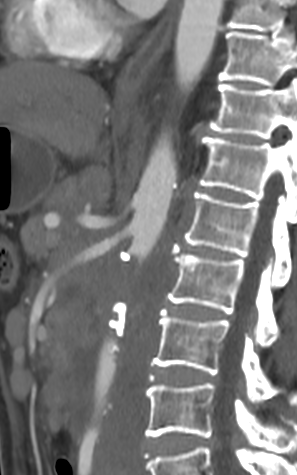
CT angiography of the abdomen, sagittal view.
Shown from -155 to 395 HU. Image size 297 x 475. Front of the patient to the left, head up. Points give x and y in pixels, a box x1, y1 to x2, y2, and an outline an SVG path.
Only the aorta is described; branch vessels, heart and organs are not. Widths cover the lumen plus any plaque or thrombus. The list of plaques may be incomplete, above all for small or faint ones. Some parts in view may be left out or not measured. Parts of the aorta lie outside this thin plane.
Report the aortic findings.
Aorta from the descending thoracic part to the abdominal part outline M186 0H222L211 47L193 78L191 92L184 97L175 130L180 139L178 187L170 191L155 240L145 255H138L129 229L136 212L134 194L141 187L156 139L168 130L175 83L181 79L178 33Z: not aneurysmal, dissected or narrowed. Non-calcified plaque or thrombus: outline M176 81L191 84V92L184 97L175 130L179 139L178 169L174 167L166 139L155 145L156 139L168 130Z, near 50 HU. Calcified plaque: (x=174, y=185).
Abdominal aorta outline M108 343H115L119 349L112 354L114 356L112 375L101 397L98 390L99 366L102 352Z: no aneurysm, dissection or stenosis, only partly in this plane. Calcified plaque: (x=114, y=347).